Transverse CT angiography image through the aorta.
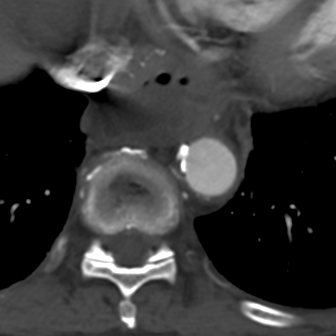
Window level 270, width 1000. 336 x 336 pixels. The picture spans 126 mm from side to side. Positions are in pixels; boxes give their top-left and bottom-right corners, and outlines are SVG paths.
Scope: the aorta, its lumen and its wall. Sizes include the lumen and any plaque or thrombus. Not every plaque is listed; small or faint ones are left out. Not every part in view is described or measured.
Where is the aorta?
Outline M203 139L216 141L234 159V178L221 192L210 198H200L179 168L178 150L183 145H194Z.
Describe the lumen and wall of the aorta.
Lumen: near 400 HU. Wall calcification: (x=184, y=149), along the right anterior wall.
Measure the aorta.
Measuring 23 by 20 mm.
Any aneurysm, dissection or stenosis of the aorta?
Single lumen, without aneurysm or stenosis.